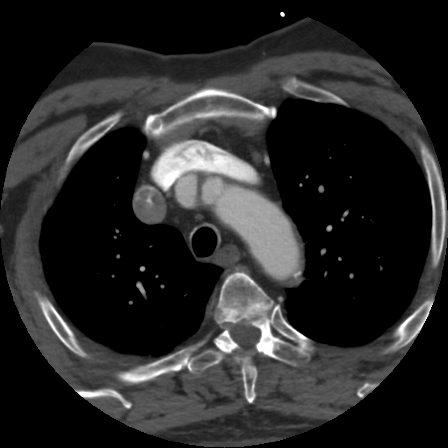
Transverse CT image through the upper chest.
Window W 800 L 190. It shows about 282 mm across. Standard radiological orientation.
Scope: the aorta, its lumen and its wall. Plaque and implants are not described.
The image passes through the aortic arch.
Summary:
This is an arterial-phase CT angiogram. Attenuation in the aorta is near 300 HU. No aneurysm or dissection.